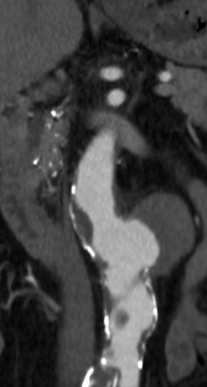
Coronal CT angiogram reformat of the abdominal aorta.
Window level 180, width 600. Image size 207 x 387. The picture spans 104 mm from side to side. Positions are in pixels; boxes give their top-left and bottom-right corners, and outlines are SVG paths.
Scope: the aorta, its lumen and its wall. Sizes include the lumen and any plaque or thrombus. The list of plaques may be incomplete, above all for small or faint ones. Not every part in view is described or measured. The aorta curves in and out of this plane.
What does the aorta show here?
Abdominal aorta outline M104 126L121 127V130L113 137V143L118 149L117 160L112 164L110 185L113 203L83 210L77 200L72 197L71 187L78 178L76 171L82 155L98 133L96 129Z: not aneurysmal, dissected or narrowed, only partly in this plane. Non-calcified plaque or thrombus: (x=103, y=129); (x=115, y=129); (x=115, y=155). Wall calcification: (x=73, y=188).
Abdominal aorta outline M152 194L178 196L185 212L191 214L196 233L189 237V248L174 268L150 277L153 295L105 308L106 289L96 267L99 262L83 247L82 234L74 228L71 197L83 211L113 204L117 216H129L136 204Z: aneurysmal, cut off-center by this plane. Patent lumen: outline M109 204L113 205L118 218L124 221L137 219L144 224L152 232L159 247L155 262L148 268H142L138 273L136 280L146 284L147 295L144 298L118 303L105 285L108 263L92 250L94 229L87 212Z. Non-calcified plaque or thrombus: outline M72 201L87 214L92 224L90 243L77 227Z; outline M106 290L116 300L115 304L108 308L104 303Z; outline M152 194L178 196L196 233L189 237L192 239L189 248L179 256L174 268L164 275L150 276L149 267L156 262L160 247L153 232L130 216L135 205Z. Wall calcification: (x=89, y=249).
Abdominal aorta outline M149 294L155 297L156 320L151 332L143 341L144 350L141 353L143 359L140 368H94L99 365V359L107 340L103 317L105 309L117 304H125L126 301L145 299Z: single lumen, without dissection or stenosis; this cut does not show the true width, only partly in this plane. Patent lumen: outline M147 296L153 299L150 302L153 314L152 325L140 333L136 344L138 357L134 362L137 367L116 368L107 365L103 353L112 355L109 350L111 346L109 336L110 329L113 327L109 325V316L113 308L117 304L145 299Z, about 300 HU. Non-calcified plaque or thrombus: (x=107, y=345); (x=121, y=318). Wall calcification: (x=103, y=361); (x=106, y=320); (x=140, y=364); (x=155, y=311).